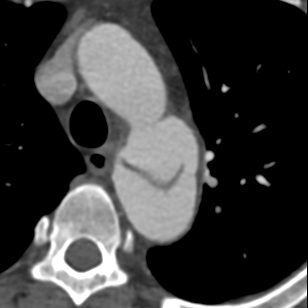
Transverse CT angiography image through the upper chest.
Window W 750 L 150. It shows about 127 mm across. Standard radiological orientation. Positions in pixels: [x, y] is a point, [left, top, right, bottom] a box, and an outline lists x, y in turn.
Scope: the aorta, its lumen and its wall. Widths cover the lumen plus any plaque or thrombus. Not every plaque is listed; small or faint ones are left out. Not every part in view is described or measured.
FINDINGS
Aortic arch outline [100, 24, 119, 26, 151, 58, 164, 89, 164, 109, 190, 130, 197, 145, 192, 214, 185, 228, 167, 239, 152, 239, 141, 233, 129, 219, 116, 191, 113, 172, 118, 154, 128, 141, 131, 125, 95, 94, 82, 75, 79, 65, 79, 44, 82, 37]: partly dissected, seen along its length, about 33 mm in width. True lumen: [120, 71], about 290 HU. False lumen: [157, 213], near 290 HU.
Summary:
Dissection in part of the aortic arch.